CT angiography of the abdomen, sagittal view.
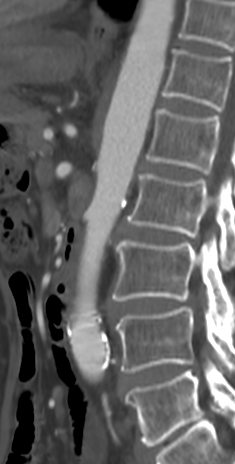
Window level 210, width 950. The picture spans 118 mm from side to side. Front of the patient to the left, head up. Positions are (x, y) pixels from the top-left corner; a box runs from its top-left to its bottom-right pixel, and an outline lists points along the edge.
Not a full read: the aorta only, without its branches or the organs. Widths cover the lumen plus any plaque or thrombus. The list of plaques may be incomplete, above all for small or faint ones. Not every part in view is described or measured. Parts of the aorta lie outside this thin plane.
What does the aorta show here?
Aorta from the descending thoracic part to the abdominal part outline (145, 0) (173, 0) (172, 19) (163, 68) (124, 193) (126, 203) (114, 216) (95, 273) (93, 308) (100, 313) (112, 360) (100, 374) (88, 376) (75, 362) (69, 327) (81, 294) (89, 222) (85, 212) (98, 184) (99, 172) (93, 162) (101, 157) (107, 115): not aneurysmal, dissected or narrowed, greatest width here about 20 mm. Calcified plaque: (104, 338); (123, 203).